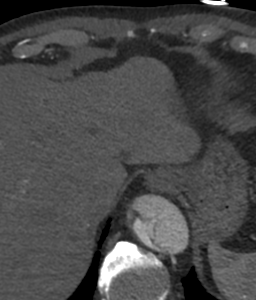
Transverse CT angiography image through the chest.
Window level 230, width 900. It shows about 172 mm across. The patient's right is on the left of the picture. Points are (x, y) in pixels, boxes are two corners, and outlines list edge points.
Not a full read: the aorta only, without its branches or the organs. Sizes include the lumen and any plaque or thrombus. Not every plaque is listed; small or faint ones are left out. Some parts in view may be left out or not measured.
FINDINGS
Descending aorta (127, 196)-(187, 252): dissection, with two lumens, short axis about 32 mm (oblique cut). True lumen: outline (156, 216) (159, 216) (159, 218) (152, 228) (154, 238) (150, 237) (149, 239) (151, 243) (158, 248) (157, 249) (146, 245) (133, 228) (133, 224) (137, 218) (144, 222), on the right posterior side, about 320 HU. False lumen: outline (143, 196) (158, 196) (166, 200) (172, 204) (182, 216) (187, 229) (187, 238) (186, 244) (181, 250) (169, 252) (164, 246) (162, 248) (156, 242) (155, 227) (160, 218) (159, 215) (141, 216) (136, 210) (130, 207), along the left wall, about 270 HU. Non-calcified wall material: outline (130, 208) (146, 219) (143, 221) (137, 217) (132, 224) (131, 230) (127, 222) (127, 214), on the right side.
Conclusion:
Dissection of the descending aorta.